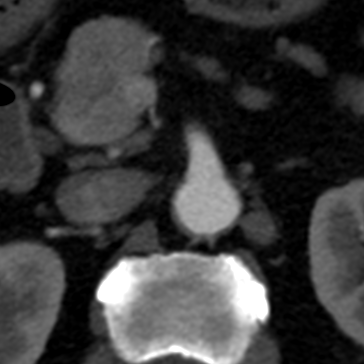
Transverse CT angiogram image through the abdomen.
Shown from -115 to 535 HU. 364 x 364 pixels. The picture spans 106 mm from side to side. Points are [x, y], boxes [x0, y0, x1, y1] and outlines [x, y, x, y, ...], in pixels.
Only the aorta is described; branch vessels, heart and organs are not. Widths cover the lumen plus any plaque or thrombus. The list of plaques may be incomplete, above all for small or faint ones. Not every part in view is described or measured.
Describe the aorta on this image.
Abdominal aorta [178, 171, 237, 232]: single lumen, without aneurysm or stenosis, 18 x 17 mm.